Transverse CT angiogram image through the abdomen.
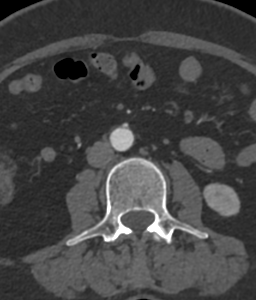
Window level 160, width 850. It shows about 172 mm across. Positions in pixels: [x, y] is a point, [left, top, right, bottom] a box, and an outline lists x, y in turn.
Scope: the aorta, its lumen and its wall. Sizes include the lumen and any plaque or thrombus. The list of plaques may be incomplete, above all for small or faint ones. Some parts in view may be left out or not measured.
Findings:
Abdominal aorta [111, 128, 132, 150]: unremarkable, diameter about 15 mm. Lumen: near 350 HU.
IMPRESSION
Normal aorta here.